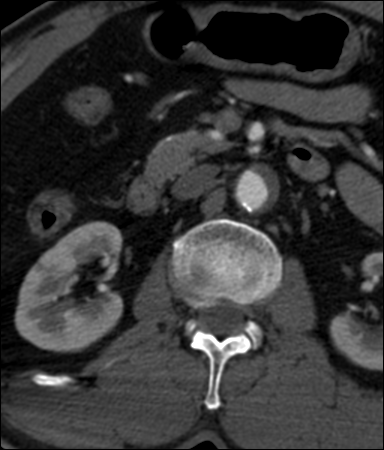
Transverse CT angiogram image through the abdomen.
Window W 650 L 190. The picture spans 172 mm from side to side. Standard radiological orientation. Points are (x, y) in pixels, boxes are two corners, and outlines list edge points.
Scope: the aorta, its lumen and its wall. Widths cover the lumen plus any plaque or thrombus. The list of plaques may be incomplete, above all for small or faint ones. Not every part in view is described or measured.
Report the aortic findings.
[{"segment": "abdominal aorta", "location": "outline (255, 162) (270, 165) (278, 179) (278, 197) (275, 203) (260, 212) (245, 209) (234, 194) (237, 177)", "finding": "non-enhancing wall thickening beside the lumen", "size": "about 21 mm across", "lumen": "outline (246, 171) (259, 176) (266, 188) (266, 197) (257, 207) (240, 202) (237, 197) (237, 186), on the right side, 45% of the cross-section, near 300 HU", "wall thickening": "outline (255, 162) (270, 165) (278, 179) (278, 197) (275, 203) (260, 212) (256, 212) (256, 209) (266, 199) (267, 188) (258, 174) (247, 170) (247, 167), on the left anterior side", "calcified plaque": "(249, 209), along the posterior wall"}]